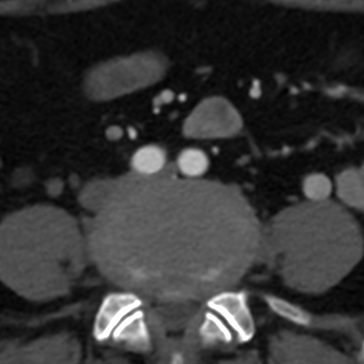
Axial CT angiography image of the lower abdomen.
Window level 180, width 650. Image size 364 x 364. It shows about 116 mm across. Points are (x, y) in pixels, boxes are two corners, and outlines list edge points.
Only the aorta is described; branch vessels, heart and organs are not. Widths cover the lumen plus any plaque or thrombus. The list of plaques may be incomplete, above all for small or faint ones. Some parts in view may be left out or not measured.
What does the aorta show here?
Right iliac artery (134, 147)-(163, 174): not aneurysmal, dissected or narrowed, about 9 mm wide, cut at a slant. Patent lumen: near 310 HU.
Left iliac artery (178, 149)-(205, 174): single lumen, without aneurysm or stenosis, 9 x 8 mm. Patent lumen: near 310 HU.